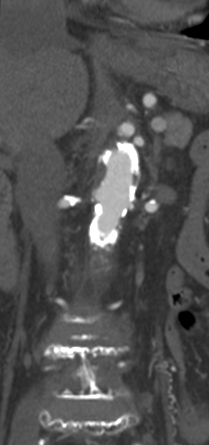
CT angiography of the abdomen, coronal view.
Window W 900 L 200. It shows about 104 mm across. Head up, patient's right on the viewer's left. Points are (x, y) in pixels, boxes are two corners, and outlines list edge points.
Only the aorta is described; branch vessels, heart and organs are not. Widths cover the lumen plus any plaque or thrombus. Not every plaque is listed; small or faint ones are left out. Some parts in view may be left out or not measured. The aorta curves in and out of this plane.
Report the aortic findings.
[{"segment": "abdominal aorta", "location": "(89, 123)-(140, 250)", "finding": "wall thickened by plaque or thrombus, with at most mild narrowing of the lumen", "size": "greatest width here about 22 mm", "lumen": "(113, 193), about 390 HU", "non-calcified plaque or thrombus": "outline (95, 163) (102, 165) (105, 173) (100, 184) (91, 190)", "calcified plaque": "(98, 207); (105, 158); (124, 212); (127, 147); (132, 190)"}]